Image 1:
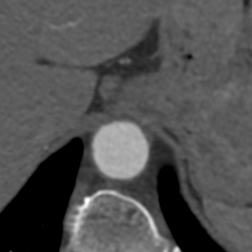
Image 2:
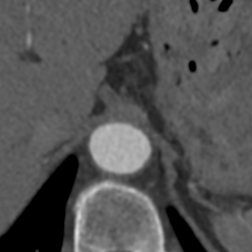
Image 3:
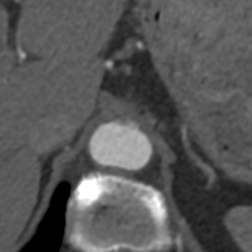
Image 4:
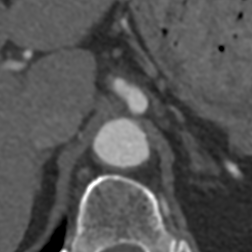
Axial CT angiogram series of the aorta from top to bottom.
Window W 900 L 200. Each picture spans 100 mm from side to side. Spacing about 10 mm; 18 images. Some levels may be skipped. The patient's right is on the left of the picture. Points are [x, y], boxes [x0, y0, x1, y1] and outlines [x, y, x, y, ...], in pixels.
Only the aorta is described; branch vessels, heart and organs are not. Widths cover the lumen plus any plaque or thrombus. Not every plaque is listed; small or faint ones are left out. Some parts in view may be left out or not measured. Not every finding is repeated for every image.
Image 2. Aorta [91, 123, 149, 173]: no aneurysm, dissection or stenosis, measuring 24 by 20 mm.
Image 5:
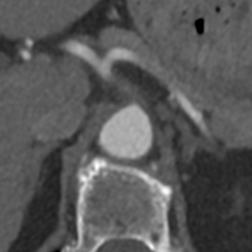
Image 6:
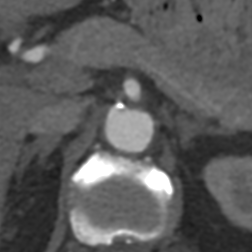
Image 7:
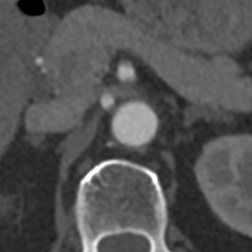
Image 5. Aorta [99, 108, 150, 158]: no aneurysm, dissection or stenosis, measuring 22 by 20 mm.
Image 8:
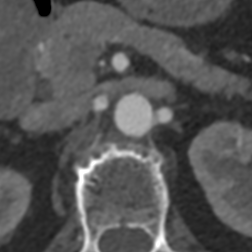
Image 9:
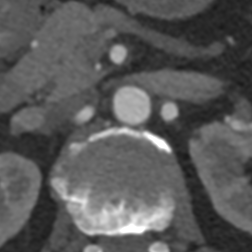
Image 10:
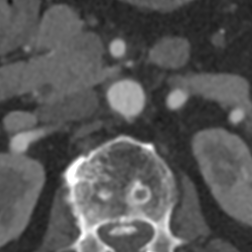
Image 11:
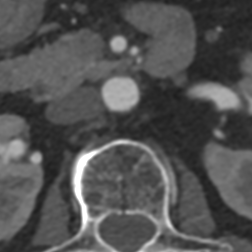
Image 10. Abdominal aorta [107, 80, 144, 116]: single lumen, without aneurysm or stenosis, 16 x 14 mm.
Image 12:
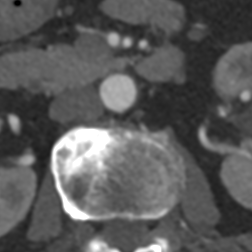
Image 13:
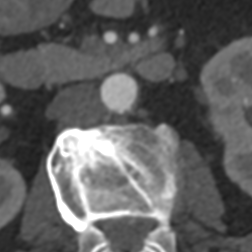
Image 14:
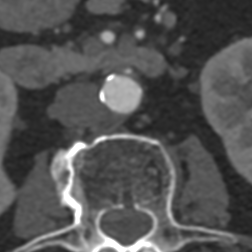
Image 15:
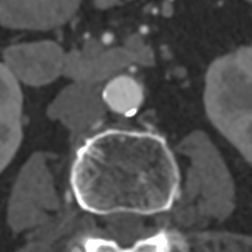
Image 14. Abdominal aorta [99, 75, 140, 112]: not aneurysmal, dissected or narrowed, about 16 mm across. Calcified plaque: [102, 97], on the right side; [110, 77], on the right anterior side.
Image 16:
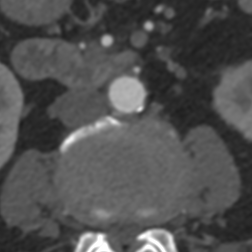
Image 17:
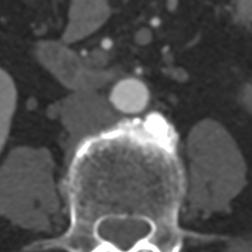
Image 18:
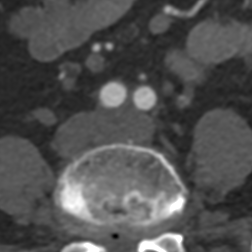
Image 18. Right iliac artery [101, 83, 125, 106]: no aneurysm, dissection or stenosis, about 10 mm across. Left iliac artery [134, 86, 154, 109]: no aneurysm, dissection or stenosis, short axis about 8 mm (oblique cut).
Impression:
No aneurysm, dissection or stenosis on these images. Atherosclerosis, with aortic wall calcification.